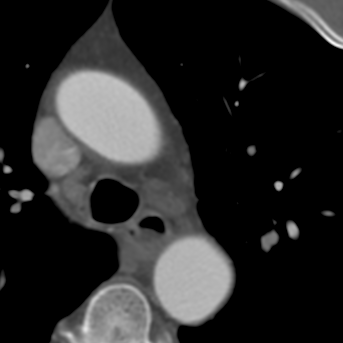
Transverse CT angiography image through the chest.
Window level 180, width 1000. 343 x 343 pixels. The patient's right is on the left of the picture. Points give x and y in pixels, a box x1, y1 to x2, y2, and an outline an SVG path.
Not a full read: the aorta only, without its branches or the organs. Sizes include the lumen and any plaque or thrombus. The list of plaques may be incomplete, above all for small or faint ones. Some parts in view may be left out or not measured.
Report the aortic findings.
Ascending aorta: outline M78 72L108 74L139 93L155 118L157 149L154 154L142 161H116L92 149L69 131L59 116L57 93L59 87Z
- finding: no aneurysm, dissection or stenosis
- contrast-filled lumen: near 400 HU
Descending aorta: outline M184 238L205 240L229 268V286L224 296L207 315L191 322L170 314L158 298L154 282L158 259L171 244Z
- finding: single lumen, without aneurysm or stenosis